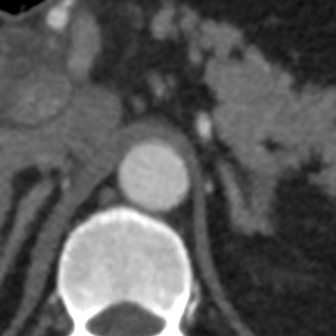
CT angiography of the aorta, axial slice.
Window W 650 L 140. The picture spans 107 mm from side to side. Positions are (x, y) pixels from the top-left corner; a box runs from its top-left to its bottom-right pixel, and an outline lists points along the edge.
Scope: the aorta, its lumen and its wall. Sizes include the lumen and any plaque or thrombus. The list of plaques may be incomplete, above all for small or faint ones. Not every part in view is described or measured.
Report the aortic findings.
Aorta outline (141, 145) (168, 147) (182, 162) (185, 189) (167, 207) (148, 207) (136, 201) (122, 185) (122, 164): unremarkable, measuring 21 by 20 mm. Contrast-filled lumen: near 280 HU.